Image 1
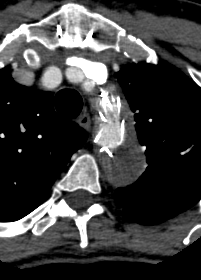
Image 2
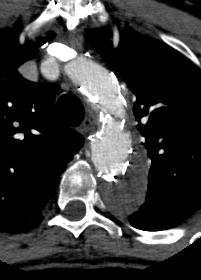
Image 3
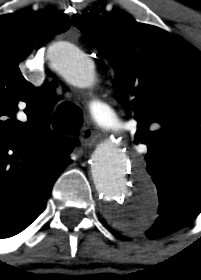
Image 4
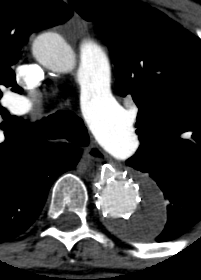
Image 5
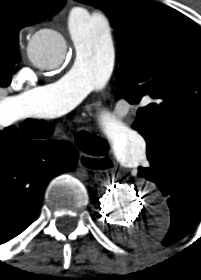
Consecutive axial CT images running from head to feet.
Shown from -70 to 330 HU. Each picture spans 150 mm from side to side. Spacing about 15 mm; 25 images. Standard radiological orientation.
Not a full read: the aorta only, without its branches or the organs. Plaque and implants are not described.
Images 1 to 5: ascending aorta, aortic arch and descending thoracic aorta.
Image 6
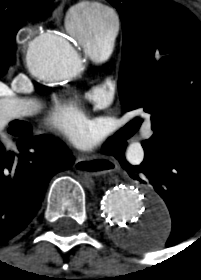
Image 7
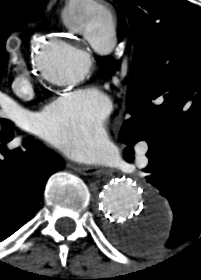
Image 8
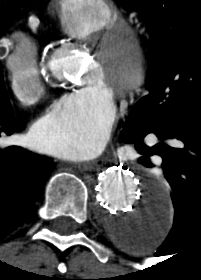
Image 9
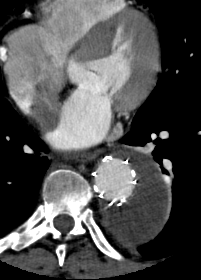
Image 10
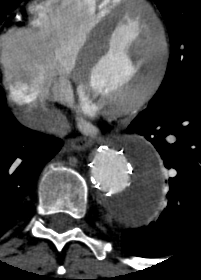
Images 6-10 pass through the ascending aorta and descending thoracic aorta.
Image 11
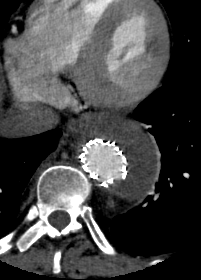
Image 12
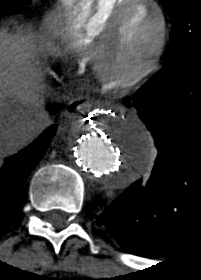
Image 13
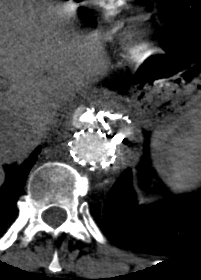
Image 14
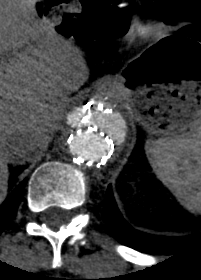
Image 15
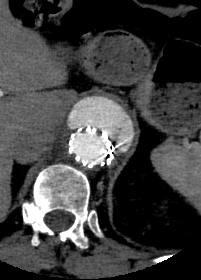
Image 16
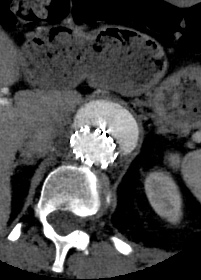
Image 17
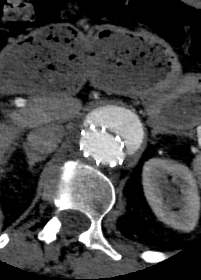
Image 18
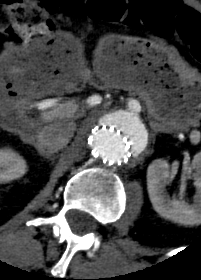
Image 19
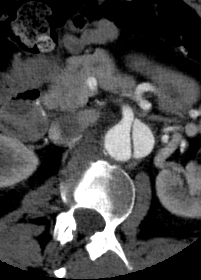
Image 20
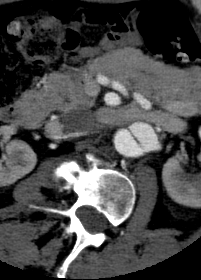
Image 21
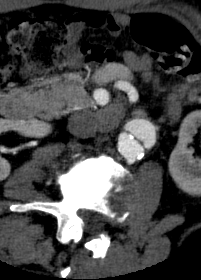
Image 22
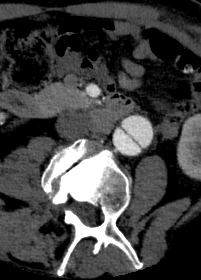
Images 19 to 22: abdominal aorta.
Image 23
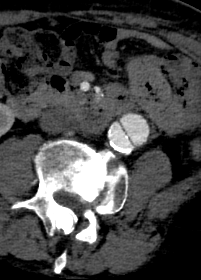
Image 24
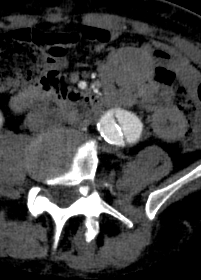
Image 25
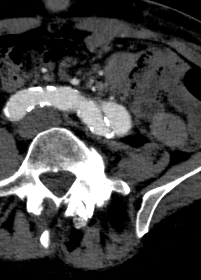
Images 23 to 25: abdominal aorta and aortic bifurcation.
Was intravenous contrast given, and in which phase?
Arterial phase.
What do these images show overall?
Taken as a whole, the scan shows an aortic aneurysm.